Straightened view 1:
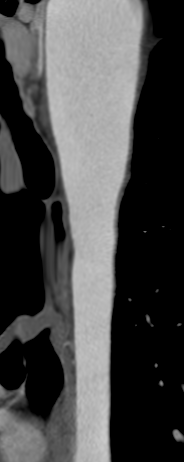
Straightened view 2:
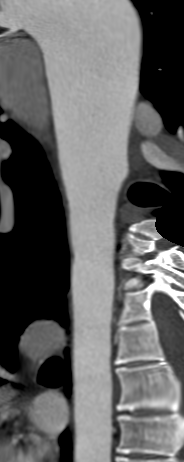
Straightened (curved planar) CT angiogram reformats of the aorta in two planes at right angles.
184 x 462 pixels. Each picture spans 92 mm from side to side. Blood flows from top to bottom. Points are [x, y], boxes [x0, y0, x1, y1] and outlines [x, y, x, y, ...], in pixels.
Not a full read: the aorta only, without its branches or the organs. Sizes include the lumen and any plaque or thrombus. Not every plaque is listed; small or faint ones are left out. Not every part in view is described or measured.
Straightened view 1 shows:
Aorta from the ascending part to the arch [45, 0, 141, 225]: aneurysmal, greatest width here about 46 mm.
Aorta from the arch to the descending thoracic part [70, 221, 114, 461]: single lumen, without aneurysm or stenosis, greatest width here about 20 mm.
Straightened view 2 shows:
Aorta from the ascending part to the arch [22, 0, 139, 225]: aneurysm, greatest width here about 47 mm.
Aorta from the arch to the descending thoracic part [71, 224, 114, 461]: single lumen, without aneurysm or stenosis, greatest width here about 20 mm.
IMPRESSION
Aneurysm of the ascending aorta and aortic arch.